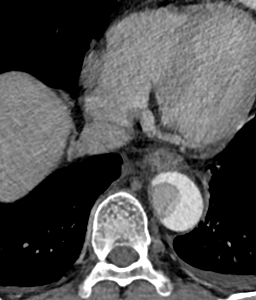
Transverse CT angiogram image through the chest.
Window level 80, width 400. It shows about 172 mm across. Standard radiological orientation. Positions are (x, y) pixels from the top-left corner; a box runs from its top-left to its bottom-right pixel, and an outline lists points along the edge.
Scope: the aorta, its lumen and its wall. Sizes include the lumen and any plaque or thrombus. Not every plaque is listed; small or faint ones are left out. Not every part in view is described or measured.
Findings:
Descending thoracic aorta (152, 172)-(202, 230): dissection, with two lumens, short axis about 32 mm (oblique cut). True lumen: outline (168, 185) (176, 190) (176, 196) (173, 201) (171, 198) (169, 199) (172, 203) (170, 205) (166, 201) (165, 202) (162, 209) (166, 211) (166, 213) (163, 214) (161, 210) (159, 214) (154, 205) (153, 194) (156, 188) (158, 189) (160, 186) (166, 187), on the right side. False lumen: (185, 211), near 200 HU.
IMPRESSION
Dissection of the descending thoracic aorta.